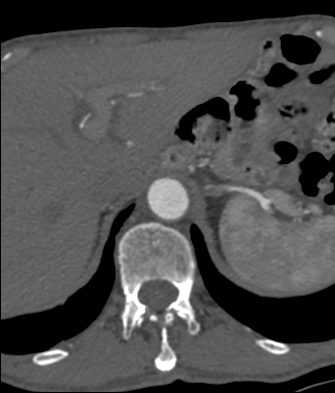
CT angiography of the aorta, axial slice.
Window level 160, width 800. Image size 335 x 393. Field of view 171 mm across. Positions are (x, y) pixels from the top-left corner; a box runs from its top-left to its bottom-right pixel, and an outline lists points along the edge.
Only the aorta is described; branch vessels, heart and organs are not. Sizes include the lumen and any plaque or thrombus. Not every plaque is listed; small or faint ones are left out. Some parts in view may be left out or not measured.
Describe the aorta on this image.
[{"segment": "aorta", "location": "(148, 178)-(186, 218)", "finding": "not aneurysmal, dissected or narrowed", "size": "measuring 22 by 19 mm", "contrast-filled lumen": "near 340 HU"}]